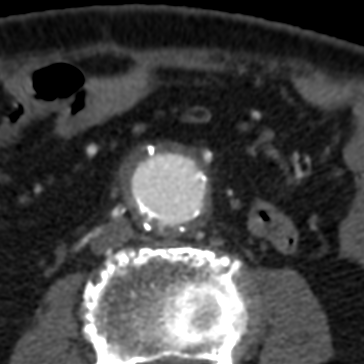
Axial CT angiography image of the abdomen.
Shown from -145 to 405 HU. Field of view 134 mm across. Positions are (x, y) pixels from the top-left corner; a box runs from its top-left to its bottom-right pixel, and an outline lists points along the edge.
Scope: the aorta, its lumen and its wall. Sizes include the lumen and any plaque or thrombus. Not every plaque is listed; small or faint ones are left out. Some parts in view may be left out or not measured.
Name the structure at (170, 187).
Patent lumen of the abdominal aorta.
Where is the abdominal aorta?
(118, 141)-(212, 234).
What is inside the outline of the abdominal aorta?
Patent lumen: outline (166, 153) (182, 155) (193, 161) (205, 182) (201, 211) (196, 211) (193, 218) (180, 224) (161, 226) (156, 218) (148, 221) (147, 209) (134, 200) (132, 178) (140, 162) (152, 154). Non-calcified plaque or thrombus: (126, 182), along the right wall; (171, 147), on the anterior side; (207, 206), on the left posterior side. Calcified plaque: (143, 208), along the right posterior wall; (147, 227), on the posterior side; (151, 150), on the anterior side.
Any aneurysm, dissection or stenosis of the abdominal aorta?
Aneurysm.
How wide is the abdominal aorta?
About 35 mm across.